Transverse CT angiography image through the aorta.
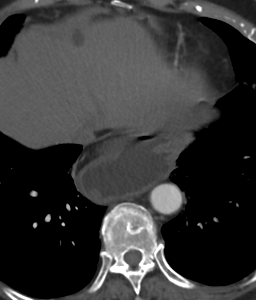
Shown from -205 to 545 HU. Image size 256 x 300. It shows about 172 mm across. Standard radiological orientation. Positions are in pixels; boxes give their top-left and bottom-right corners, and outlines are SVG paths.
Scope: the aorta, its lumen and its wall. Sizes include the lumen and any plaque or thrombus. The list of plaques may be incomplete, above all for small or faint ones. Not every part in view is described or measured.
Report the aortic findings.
Aorta outline M161 185H172L180 193L181 201L179 206L168 213L158 210L151 201L152 191Z: no aneurysm, dissection or stenosis, measuring 21 by 19 mm.